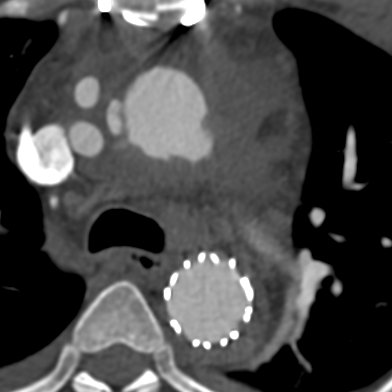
CT angiography of the chest, axial slice.
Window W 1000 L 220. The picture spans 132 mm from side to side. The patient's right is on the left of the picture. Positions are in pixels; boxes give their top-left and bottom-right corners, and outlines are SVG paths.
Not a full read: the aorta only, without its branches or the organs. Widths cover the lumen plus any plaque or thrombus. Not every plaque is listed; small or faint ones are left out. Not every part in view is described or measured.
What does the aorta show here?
Ascending aorta outline M153 67L177 69L199 87L205 101L199 121L211 135V151L205 157H151L145 155L127 133L125 115L133 83Z: single lumen, without aneurysm or stenosis, short axis about 28 mm (oblique cut). Contrast-filled lumen: about 380 HU.
Descending aorta outline M197 257L226 259L259 288L265 300V331L259 343L235 361L208 363L190 355L178 343L169 322L167 301L180 276V268Z: dissected segment, 37 x 32 mm. True lumen: outline M206 258L214 263L226 259L231 276L237 279L245 293V299L241 301L243 319L236 326H228V333L218 342L205 338L201 332L187 338L184 323L167 312L174 284L180 280V269L191 267L194 260L201 263Z, on the right anterior side, near 370 HU. Non-calcified plaque or thrombus: outline M256 292L265 300L267 325L259 343L247 355L229 363H208L190 355L178 343L177 334L208 348L215 343L228 345L239 340L238 323L252 317Z, on the left posterior side, about 60 HU. A stent is in place; its struts show as bright spots around the lumen.